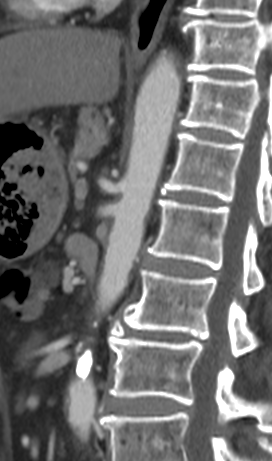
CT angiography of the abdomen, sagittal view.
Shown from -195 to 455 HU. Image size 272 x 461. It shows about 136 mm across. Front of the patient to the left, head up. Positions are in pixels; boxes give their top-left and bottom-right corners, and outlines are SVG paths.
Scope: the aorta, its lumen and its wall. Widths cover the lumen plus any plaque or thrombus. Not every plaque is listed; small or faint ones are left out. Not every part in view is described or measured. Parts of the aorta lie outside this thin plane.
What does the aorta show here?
Aorta from the diaphragm to the abdominal part outline M161 60L170 64L178 79L172 121L148 208L142 218L136 258L130 263L122 289L108 304H103L100 290L115 215L129 172L138 97Z: not aneurysmal, dissected or narrowed, up to about 18 mm wide on this picture.
Abdominal aorta x1=68 y1=349 x2=94 y2=414: no aneurysm, dissection or stenosis, only partly in this plane. Lumen: outline M87 378L94 397L92 414L71 405L72 385L79 380L83 382Z. Wall calcification: (x=84, y=372).